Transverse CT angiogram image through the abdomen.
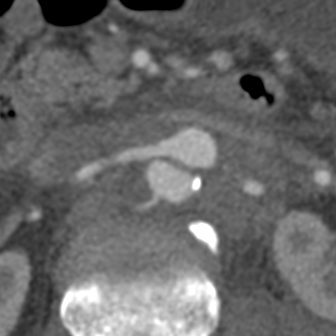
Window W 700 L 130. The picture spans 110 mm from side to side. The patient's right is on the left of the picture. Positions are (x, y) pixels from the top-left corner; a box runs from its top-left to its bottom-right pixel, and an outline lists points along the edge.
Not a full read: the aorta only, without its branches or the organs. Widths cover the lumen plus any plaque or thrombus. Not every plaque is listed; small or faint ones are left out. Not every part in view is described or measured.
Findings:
Abdominal aorta (145, 128)-(216, 205): dissection, 27 x 22 mm. True lumen: (194, 148), along the left anterior wall. False lumen: (169, 182), on the right posterior side, near 240 HU. Non-calcified wall material: outline (164, 155) (178, 159) (191, 167) (191, 171) (176, 168) (163, 160); outline (198, 167) (213, 168) (211, 185) (201, 199) (182, 205) (181, 200) (202, 189), along the left posterior wall. Wall calcification: (196, 184), along the left posterior wall.
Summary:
Dissection of the abdominal aorta. Aortic wall calcification.